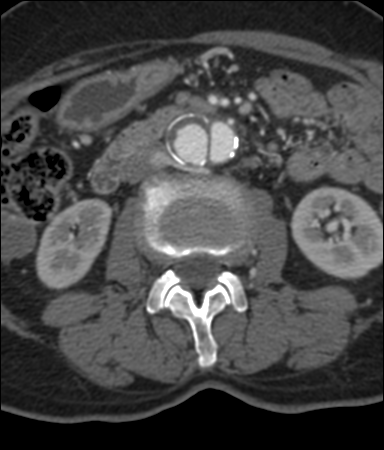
Transverse CT angiogram image through the abdomen.
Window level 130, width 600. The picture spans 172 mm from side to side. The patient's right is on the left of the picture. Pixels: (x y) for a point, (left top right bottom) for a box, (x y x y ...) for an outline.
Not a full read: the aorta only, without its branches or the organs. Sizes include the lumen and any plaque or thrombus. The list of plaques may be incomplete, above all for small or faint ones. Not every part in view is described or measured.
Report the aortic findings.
Abdominal aorta (167 111 237 165): dissected, with a true and a false lumen, measuring 33 by 24 mm. True lumen: outline (214 122 227 123 233 131 231 149 224 161 213 162 210 159), on the left side. False lumen: (191 143), on the right posterior side, about 280 HU. Non-calcified wall material: outline (192 114 210 123 209 131 196 123 187 123 176 131 176 137 170 141 173 124), on the right anterior side, near 60 HU. Wall calcification: (236 140), along the left wall.